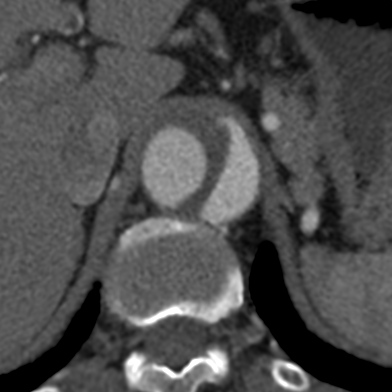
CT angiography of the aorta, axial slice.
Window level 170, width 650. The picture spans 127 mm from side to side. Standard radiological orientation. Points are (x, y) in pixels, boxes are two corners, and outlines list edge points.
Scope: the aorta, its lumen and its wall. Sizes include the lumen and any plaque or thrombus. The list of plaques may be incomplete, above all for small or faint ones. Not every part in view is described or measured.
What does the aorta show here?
Aorta: (144, 114)-(248, 222)
- finding: dissected, with a true and a false lumen
- size: measuring 35 by 34 mm
- true lumen: outline (232, 124) (244, 132) (248, 143) (246, 175) (232, 213) (219, 222) (211, 222) (202, 213) (227, 166) (233, 143), on the left posterior side
- false lumen: outline (173, 129) (190, 134) (199, 143) (205, 164) (199, 185) (170, 206) (161, 203) (146, 186) (144, 160) (148, 146) (159, 132), on the right side, near 210 HU
- non-calcified plaque or thrombus: outline (186, 114) (207, 114) (225, 122) (232, 141) (220, 180) (200, 214) (186, 214) (174, 208) (176, 202) (200, 185) (206, 164) (200, 143) (190, 133) (169, 127) (171, 120), near 30 HU